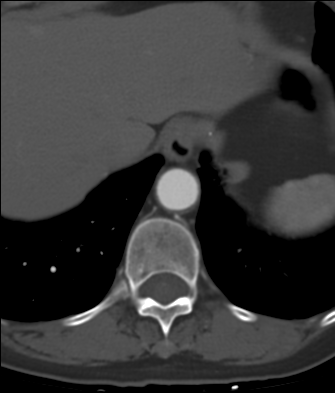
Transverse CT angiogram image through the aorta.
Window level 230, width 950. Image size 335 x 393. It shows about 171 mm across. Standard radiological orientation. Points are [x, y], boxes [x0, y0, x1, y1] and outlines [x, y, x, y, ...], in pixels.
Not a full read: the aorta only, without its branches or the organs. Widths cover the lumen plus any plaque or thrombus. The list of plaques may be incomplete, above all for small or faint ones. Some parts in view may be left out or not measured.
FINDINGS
Aorta [157, 169, 197, 215]: not aneurysmal, dissected or narrowed, measuring 24 by 21 mm. Non-calcified plaque or thrombus: outline [192, 204, 193, 208, 186, 214, 172, 215, 165, 210, 166, 208, 182, 210], along the posterior wall, about 40 HU.
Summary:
No aneurysm, dissection or stenosis here. Atherosclerosis, with non-calcified plaque or thrombus.